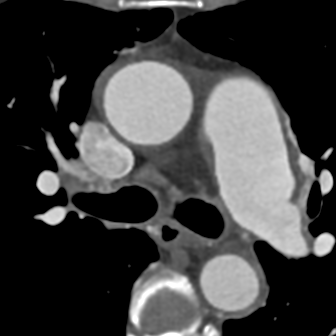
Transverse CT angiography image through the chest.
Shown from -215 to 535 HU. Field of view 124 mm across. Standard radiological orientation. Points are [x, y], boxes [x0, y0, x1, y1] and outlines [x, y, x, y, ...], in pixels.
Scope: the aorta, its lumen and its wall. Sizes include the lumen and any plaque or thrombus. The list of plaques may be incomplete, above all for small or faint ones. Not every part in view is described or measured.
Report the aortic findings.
Ascending aorta [104, 62, 191, 143]: not aneurysmal, dissected or narrowed, 32 x 30 mm.
Descending thoracic aorta [201, 251, 263, 310]: single lumen, without aneurysm or stenosis, about 23 mm across. Lumen: outline [225, 255, 242, 259, 256, 277, 256, 296, 241, 309, 223, 309, 214, 305, 201, 285, 206, 265]. Non-calcified wall material: [260, 291], on the left side, about 80 HU.